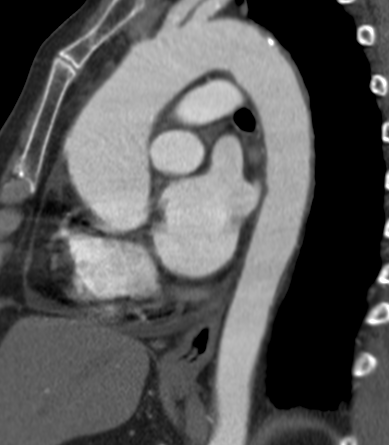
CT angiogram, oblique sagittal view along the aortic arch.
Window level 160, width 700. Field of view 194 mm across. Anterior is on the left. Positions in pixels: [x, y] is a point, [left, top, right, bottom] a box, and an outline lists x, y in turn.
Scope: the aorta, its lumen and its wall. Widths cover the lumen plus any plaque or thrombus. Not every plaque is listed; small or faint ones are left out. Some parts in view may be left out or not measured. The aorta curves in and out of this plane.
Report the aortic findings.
Aorta from the ascending part to the descending thoracic part: [65, 20, 316, 444]
- finding: borderline calibre in the ascending part; not dissected or narrowed
- size: greatest width here about 39 mm
- non-calcified wall material: [250, 235]; [260, 353]; [309, 195]
- calcified plaque: [270, 41]